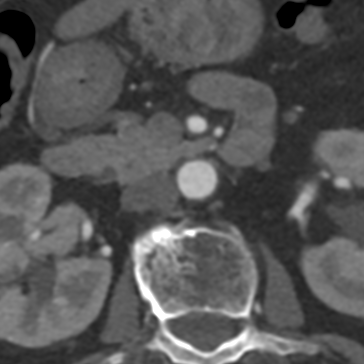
Axial CT angiogram image of the abdomen.
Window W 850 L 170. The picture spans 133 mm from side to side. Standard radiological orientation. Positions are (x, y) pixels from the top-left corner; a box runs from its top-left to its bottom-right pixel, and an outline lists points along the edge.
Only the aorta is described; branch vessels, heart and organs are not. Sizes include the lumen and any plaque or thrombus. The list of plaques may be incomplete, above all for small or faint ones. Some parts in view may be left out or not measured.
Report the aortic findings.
Abdominal aorta outline (189, 161) (205, 161) (215, 171) (215, 186) (204, 197) (187, 197) (179, 189) (177, 173): not aneurysmal, dissected or narrowed, about 14 mm across.